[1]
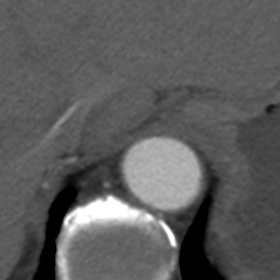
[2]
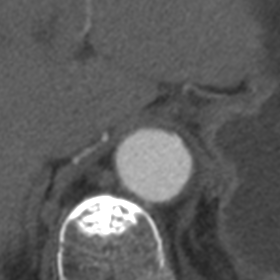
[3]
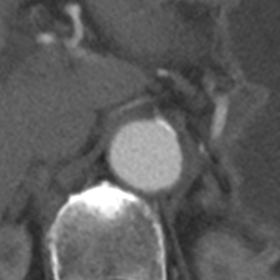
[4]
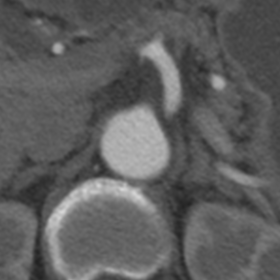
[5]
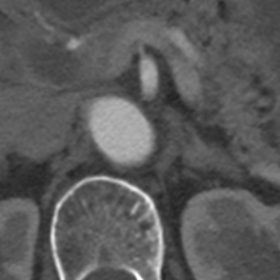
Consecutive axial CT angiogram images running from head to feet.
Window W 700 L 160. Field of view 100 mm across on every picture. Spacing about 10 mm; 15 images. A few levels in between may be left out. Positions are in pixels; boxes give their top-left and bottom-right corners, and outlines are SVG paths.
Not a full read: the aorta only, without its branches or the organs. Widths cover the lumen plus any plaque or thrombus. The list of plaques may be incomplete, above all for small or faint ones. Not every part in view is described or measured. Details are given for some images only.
Image 1. Aorta x1=124 y1=138 x2=198 y2=208: single lumen, without aneurysm or stenosis, measuring 28 by 25 mm.
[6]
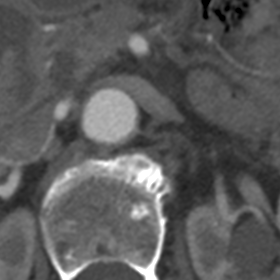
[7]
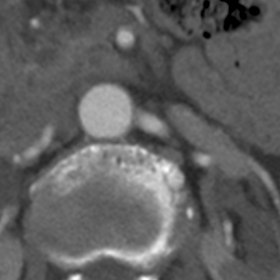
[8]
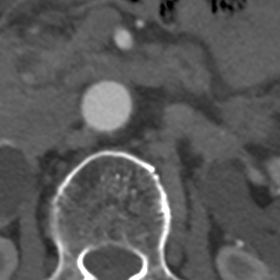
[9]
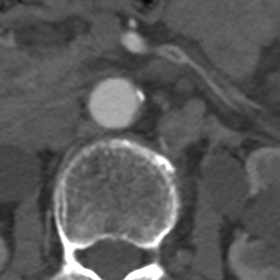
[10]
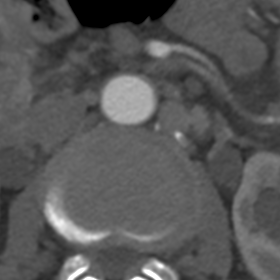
Image 6. Abdominal aorta x1=83 y1=89 x2=134 y2=141: not aneurysmal, dissected or narrowed, diameter about 19 mm.
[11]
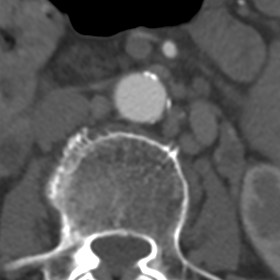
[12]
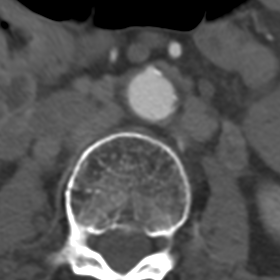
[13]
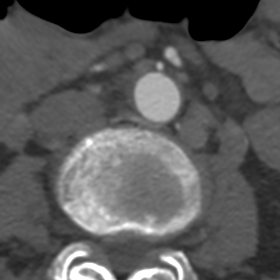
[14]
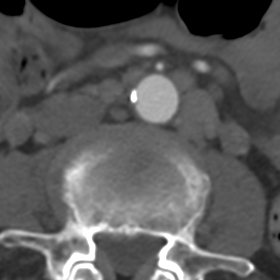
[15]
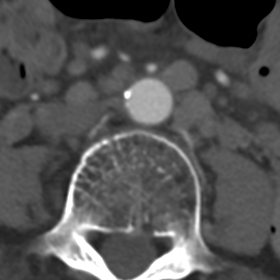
Image 13. Abdominal aorta x1=135 y1=72 x2=177 y2=120: single lumen, without aneurysm or stenosis, measuring 18 by 15 mm.
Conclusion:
No aneurysm, dissection or stenosis on these images. Atherosclerosis, with calcified plaque.